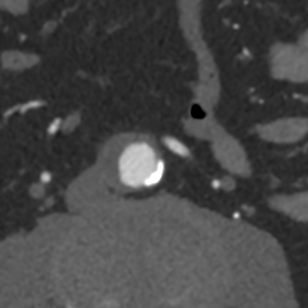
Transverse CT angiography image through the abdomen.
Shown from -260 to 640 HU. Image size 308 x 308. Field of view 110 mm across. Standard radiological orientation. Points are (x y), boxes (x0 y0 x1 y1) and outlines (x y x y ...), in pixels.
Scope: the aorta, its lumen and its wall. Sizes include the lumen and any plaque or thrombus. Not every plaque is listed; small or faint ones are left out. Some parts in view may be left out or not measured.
Findings:
Abdominal aorta (100 130 164 191): non-enhancing wall thickening beside a narrowed lumen, diameter about 23 mm. Contrast-filled lumen: outline (132 143 144 143 155 154 153 164 137 186 125 184 120 179 118 168 122 153), 35% of the cross-section. Wall thickening: outline (121 130 139 130 157 144 154 149 145 142 132 142 121 153 117 161 119 179 130 187 128 191 113 187 100 170 103 144), along the right anterior wall. Wall calcification: (156 177), along the left posterior wall.
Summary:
Non-enhancing wall thickening of the abdominal aorta. Calcified plaque.